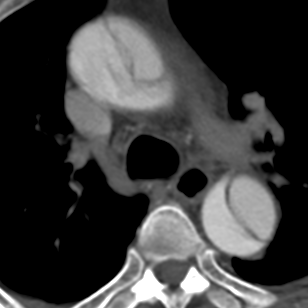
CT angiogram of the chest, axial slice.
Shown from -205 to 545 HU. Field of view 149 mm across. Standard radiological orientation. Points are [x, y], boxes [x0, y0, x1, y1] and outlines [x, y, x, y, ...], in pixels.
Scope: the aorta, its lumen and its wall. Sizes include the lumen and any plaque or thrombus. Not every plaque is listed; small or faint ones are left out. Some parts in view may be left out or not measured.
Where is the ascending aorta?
[70, 17, 188, 110].
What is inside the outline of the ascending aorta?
True lumen: [143, 55], on the left anterior side, near 270 HU. False lumen: outline [99, 20, 107, 22, 113, 28, 134, 73, 151, 86, 167, 86, 172, 91, 171, 100, 167, 104, 146, 110, 132, 110, 92, 99, 83, 90, 71, 72, 71, 43, 83, 27], on the right side, about 300 HU. Non-calcified plaque or thrombus: [175, 68], along the left wall.
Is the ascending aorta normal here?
Dissection.
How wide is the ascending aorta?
About 43 mm wide, cut at a slant.
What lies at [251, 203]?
True lumen of the descending thoracic aorta.
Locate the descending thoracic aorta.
[201, 176, 275, 258].
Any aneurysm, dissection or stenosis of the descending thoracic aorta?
Dissection, with two lumens.
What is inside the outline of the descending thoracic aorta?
True lumen: [251, 203], on the left anterior side. False lumen: outline [224, 177, 228, 178, 225, 200, 230, 210, 250, 228, 249, 232, 255, 239, 258, 238, 258, 233, 268, 236, 265, 244, 251, 255, 228, 254, 220, 250, 205, 233, 202, 225, 201, 209, 205, 196], along the right posterior wall, about 360 HU.
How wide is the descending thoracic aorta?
Diameter about 38 mm.
Stanford type A dissection, since it involves the ascending aorta.